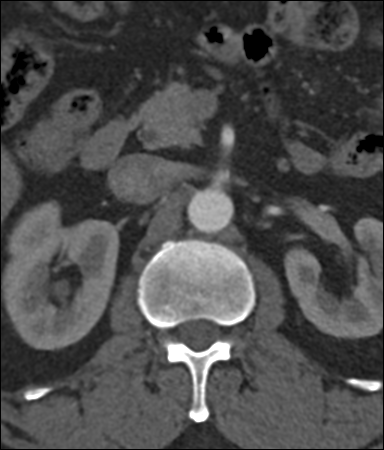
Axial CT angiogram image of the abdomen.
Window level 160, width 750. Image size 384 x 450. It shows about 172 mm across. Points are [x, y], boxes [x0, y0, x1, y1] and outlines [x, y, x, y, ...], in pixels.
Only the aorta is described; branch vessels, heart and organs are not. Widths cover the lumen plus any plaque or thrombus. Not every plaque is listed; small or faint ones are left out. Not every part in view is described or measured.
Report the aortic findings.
Abdominal aorta outline [205, 191, 218, 191, 231, 204, 228, 223, 215, 231, 201, 230, 189, 216, 189, 206, 194, 196]: no aneurysm, dissection or stenosis, diameter about 19 mm. Contrast-filled lumen: near 290 HU.